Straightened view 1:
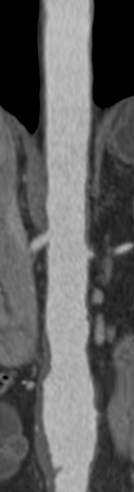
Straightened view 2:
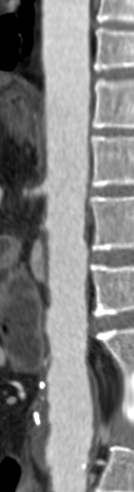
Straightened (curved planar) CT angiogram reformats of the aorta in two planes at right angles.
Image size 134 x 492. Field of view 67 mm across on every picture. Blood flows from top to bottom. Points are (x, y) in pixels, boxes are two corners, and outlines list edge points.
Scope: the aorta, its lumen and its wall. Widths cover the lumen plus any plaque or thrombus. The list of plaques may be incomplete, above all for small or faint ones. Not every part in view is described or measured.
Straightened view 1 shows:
Aorta from the descending thoracic part to the abdominal part (40, 0)-(91, 358): single lumen, without aneurysm or stenosis, up to about 22 mm wide on this picture. Non-calcified plaque or thrombus: (43, 18), about 50 HU.
Abdominal aorta (35, 340)-(101, 491): aneurysmal dilatation, greatest width here about 30 mm. Patent lumen: outline (52, 343) (85, 358) (92, 384) (92, 402) (96, 412) (96, 438) (88, 464) (85, 491) (56, 491) (55, 477) (61, 468) (53, 465) (43, 423) (43, 382) (52, 369) (50, 362). Non-calcified plaque or thrombus: (44, 451); (98, 408).
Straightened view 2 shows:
Aorta from the descending thoracic part to the abdominal part (42, 0)-(90, 351): single lumen, without aneurysm or stenosis, up to about 23 mm wide on this picture.
Abdominal aorta (32, 347)-(99, 491): aneurysmal dilatation, up to about 31 mm wide on this picture. Patent lumen: (70, 412). Non-calcified plaque or thrombus: (43, 431); (93, 387). Calcified plaque: (36, 416); (42, 385); (83, 466).
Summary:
Aneurysm of the abdominal aorta. Calcified plaque and non-calcified plaque or thrombus.